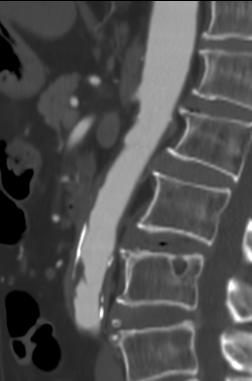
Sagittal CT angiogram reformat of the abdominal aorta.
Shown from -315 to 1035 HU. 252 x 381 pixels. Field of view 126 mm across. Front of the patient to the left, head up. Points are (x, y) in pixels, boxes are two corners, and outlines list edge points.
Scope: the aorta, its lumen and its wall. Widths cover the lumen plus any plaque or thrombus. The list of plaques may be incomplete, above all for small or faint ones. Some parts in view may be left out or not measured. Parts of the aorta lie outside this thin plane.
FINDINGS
Aorta from the diaphragm to the abdominal part outline (153, 1) (198, 1) (194, 51) (172, 119) (116, 228) (107, 319) (98, 329) (81, 329) (66, 311) (70, 253) (95, 187) (123, 149) (139, 111) (137, 96): single lumen, without aneurysm or stenosis, greatest width here about 24 mm. Non-calcified plaque or thrombus: (70, 289); (106, 286). Wall calcification: (78, 252); (101, 313).
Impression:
No aneurysm, dissection or stenosis here. Atherosclerosis, with calcified and non-calcified wall material.